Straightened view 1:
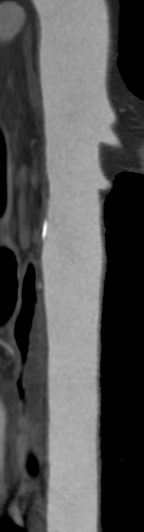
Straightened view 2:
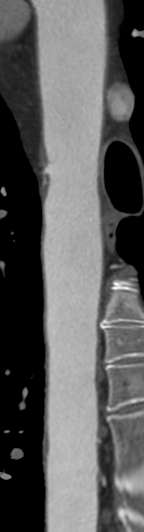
CT angiogram: the aorta straightened along its center line, two perpendicular views.
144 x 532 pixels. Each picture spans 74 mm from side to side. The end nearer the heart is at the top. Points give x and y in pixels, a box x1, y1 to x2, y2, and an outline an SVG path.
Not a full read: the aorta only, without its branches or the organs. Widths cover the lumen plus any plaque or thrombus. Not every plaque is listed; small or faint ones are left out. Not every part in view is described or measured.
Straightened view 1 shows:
Aorta from the ascending part to the descending thoracic part outline M34 0H102L106 13L103 86L113 116L96 146L99 183L96 199L99 201L97 215L102 258L96 326V531L48 530L50 403L46 380L49 378L50 347L41 228L42 220H49L50 181L41 80V15Z: no aneurysm, dissection or stenosis, up to about 33 mm wide on this picture. Wall calcification: (x=44, y=232).
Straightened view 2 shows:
Aorta from the ascending part to the descending thoracic part outline M33 0H101L104 14L95 170L101 263L94 324V361L99 369L94 384V531H48L50 353L44 260L46 201L41 196L45 110L39 15Z: no aneurysm, dissection or stenosis, greatest width here about 33 mm. Non-calcified plaque or thrombus: (x=44, y=190); (x=45, y=158).
Summary:
No aneurysm, dissection or stenosis here. Atherosclerosis, with calcified and non-calcified wall material.